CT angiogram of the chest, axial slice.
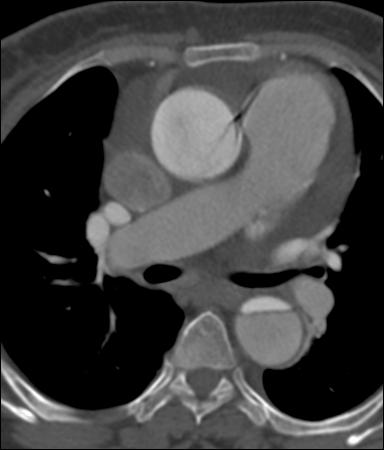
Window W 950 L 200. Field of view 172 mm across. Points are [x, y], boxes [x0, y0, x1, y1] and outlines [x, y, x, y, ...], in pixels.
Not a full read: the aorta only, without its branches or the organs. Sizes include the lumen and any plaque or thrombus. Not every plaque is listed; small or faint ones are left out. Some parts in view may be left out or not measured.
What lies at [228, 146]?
True lumen of the ascending aorta.
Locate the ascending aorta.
Outline [186, 87, 201, 87, 218, 96, 236, 114, 242, 125, 242, 140, 237, 157, 222, 173, 201, 182, 182, 179, 170, 173, 156, 158, 150, 137, 155, 109, 167, 96].
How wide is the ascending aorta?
Measuring 42 by 40 mm.
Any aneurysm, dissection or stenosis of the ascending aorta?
Dissection, with two lumens.
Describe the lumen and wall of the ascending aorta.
True lumen: outline [231, 123, 242, 127, 242, 140, 237, 157, 222, 173, 210, 179, 203, 177, 201, 182, 189, 180, 189, 177, 215, 154, 216, 140, 221, 130], on the left posterior side. False lumen: outline [186, 87, 201, 87, 218, 96, 227, 104, 234, 116, 231, 122, 219, 131, 213, 155, 194, 173, 182, 179, 170, 173, 156, 158, 150, 128, 158, 105, 167, 96], about 320 HU.
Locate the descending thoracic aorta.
Outline [256, 296, 271, 296, 287, 302, 300, 321, 302, 338, 299, 347, 284, 362, 259, 363, 243, 348, 237, 336, 236, 319, 240, 306].
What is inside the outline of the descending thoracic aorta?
True lumen: outline [256, 296, 275, 297, 287, 302, 289, 307, 268, 315, 265, 315, 264, 311, 262, 315, 258, 315, 240, 308, 244, 302], on the anterior side. False lumen: [272, 339], near 200 HU.
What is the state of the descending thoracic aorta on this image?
Dissection, with two lumens.
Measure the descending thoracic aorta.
Measuring 32 by 28 mm.
Stanford type A dissection, since it involves the ascending aorta.